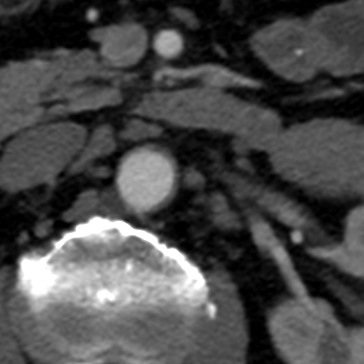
CT angiogram of the abdomen, axial slice.
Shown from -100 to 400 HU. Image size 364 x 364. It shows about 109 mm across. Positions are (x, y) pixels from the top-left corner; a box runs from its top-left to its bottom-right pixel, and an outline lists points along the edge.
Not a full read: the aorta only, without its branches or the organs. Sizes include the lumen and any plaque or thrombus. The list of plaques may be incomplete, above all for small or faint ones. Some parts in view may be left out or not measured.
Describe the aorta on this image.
Abdominal aorta: (119, 145)-(178, 209)
- finding: not aneurysmal, dissected or narrowed
- size: 20 x 17 mm